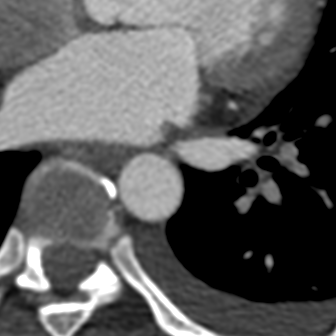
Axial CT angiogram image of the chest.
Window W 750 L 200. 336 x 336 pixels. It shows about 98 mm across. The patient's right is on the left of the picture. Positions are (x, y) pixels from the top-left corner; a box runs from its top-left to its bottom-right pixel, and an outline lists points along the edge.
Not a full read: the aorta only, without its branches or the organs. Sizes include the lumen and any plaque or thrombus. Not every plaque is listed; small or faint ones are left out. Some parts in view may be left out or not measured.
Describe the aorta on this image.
Descending aorta outline (142, 153) (168, 158) (184, 176) (184, 205) (168, 221) (146, 223) (135, 219) (118, 199) (116, 179) (121, 167): single lumen, without aneurysm or stenosis, about 21 mm across.